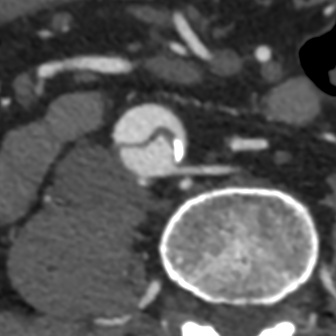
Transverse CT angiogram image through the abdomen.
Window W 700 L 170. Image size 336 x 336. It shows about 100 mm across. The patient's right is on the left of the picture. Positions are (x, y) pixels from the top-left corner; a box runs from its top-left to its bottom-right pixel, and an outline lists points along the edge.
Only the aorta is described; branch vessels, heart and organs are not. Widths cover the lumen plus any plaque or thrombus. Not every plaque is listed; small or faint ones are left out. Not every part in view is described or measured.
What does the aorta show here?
Abdominal aorta: (116, 106)-(180, 175)
- finding: dissected, with a true and a false lumen
- size: about 21 mm across
- true lumen: outline (157, 140) (173, 147) (171, 172) (139, 175) (125, 163) (123, 149) (143, 149), on the posterior side
- false lumen: outline (144, 106) (166, 110) (179, 128) (174, 131) (157, 125) (141, 141) (117, 141) (120, 120) (130, 110), on the anterior side, near 350 HU
- calcified plaque: (178, 150), on the left side